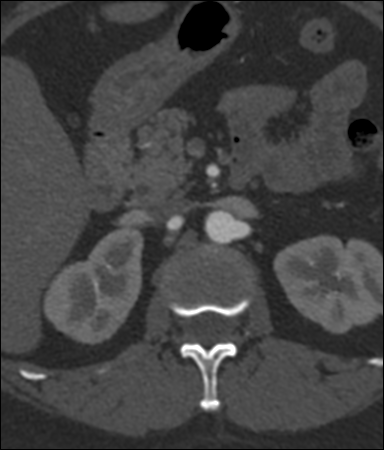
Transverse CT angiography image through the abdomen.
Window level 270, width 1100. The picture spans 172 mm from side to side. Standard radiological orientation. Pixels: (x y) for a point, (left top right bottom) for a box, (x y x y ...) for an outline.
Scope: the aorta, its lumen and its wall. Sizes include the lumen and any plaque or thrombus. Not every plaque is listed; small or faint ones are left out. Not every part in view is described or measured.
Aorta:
Abdominal aorta outline (216 210 224 210 240 219 243 222 243 235 230 242 216 242 212 239 207 234 206 219): normal, about 14 mm wide, cut at a slant.
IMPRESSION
Normal aorta here.